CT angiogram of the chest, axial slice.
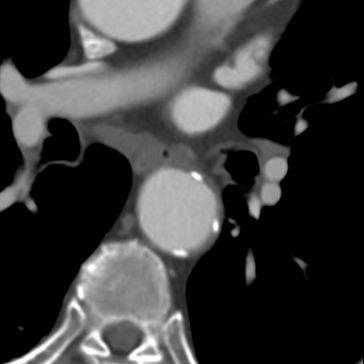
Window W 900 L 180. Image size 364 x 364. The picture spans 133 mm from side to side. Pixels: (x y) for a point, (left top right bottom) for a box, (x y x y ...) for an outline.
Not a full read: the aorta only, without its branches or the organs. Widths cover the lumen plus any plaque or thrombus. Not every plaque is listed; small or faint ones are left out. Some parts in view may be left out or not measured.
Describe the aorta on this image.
[{"segment": "descending thoracic aorta", "location": "outline (172 167 200 170 219 191 219 229 213 240 194 254 176 255 161 248 141 226 139 200 145 183 161 169)", "finding": "wider than usual", "size": "measuring 33 by 30 mm", "lumen": "about 360 HU", "non-calcified wall material": "(209 239), on the left posterior side", "wall calcification": "(181 252), along the posterior wall; (196 176), along the left anterior wall; (215 226), along the left posterior wall"}]